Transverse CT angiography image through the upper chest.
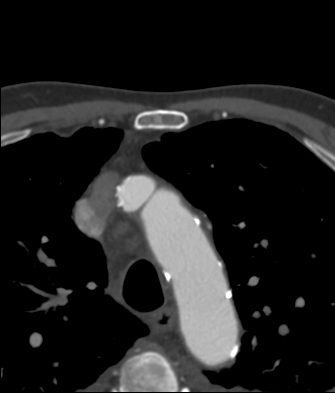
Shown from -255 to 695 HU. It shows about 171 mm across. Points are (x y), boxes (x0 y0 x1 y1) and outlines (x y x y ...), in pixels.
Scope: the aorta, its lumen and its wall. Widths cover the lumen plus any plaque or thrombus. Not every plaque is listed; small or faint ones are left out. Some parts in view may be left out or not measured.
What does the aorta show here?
Aortic arch outline (133 176 151 178 158 189 175 194 187 211 199 217 231 288 237 350 229 361 208 364 187 346 174 288 162 277 141 211 124 213 117 206 117 195): wall partly thickened by plaque, cut lengthwise, about 28 mm wide. Wall calcification: (167 276); (197 221); (219 264); (228 295); (234 352).